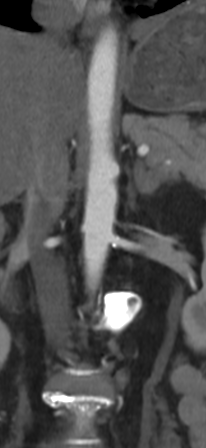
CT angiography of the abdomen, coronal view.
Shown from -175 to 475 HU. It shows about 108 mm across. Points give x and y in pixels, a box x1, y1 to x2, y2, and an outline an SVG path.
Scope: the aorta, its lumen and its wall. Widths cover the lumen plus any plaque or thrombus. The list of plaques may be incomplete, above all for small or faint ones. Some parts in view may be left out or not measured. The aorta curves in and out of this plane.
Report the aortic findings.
Aorta from the diaphragm to the abdominal part x1=83 y1=38 x2=118 y2=280: single lumen, without aneurysm or stenosis, cut off-center by this plane.